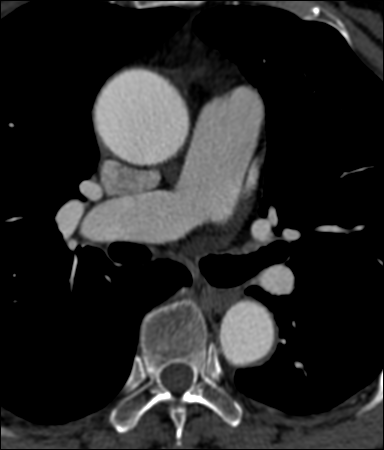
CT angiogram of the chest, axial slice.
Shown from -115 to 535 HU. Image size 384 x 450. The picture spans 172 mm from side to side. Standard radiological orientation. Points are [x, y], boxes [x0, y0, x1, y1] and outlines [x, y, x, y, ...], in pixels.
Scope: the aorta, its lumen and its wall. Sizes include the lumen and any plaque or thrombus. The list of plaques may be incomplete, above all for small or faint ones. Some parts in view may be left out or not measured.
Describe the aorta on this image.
Proximal ascending aorta [96, 71, 186, 162]: mildly dilated, measuring 43 by 39 mm.
Descending thoracic aorta [221, 302, 272, 363]: no aneurysm, dissection or stenosis, measuring 28 by 23 mm. Patent lumen: about 330 HU.